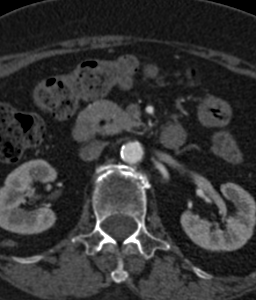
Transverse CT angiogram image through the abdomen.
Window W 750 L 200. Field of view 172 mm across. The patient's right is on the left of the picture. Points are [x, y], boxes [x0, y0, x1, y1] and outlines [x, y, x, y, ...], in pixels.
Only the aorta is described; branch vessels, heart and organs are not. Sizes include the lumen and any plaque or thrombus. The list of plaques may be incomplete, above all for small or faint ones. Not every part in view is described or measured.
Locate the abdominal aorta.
[120, 141, 142, 163].
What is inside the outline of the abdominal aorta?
Contrast-filled lumen: [133, 154]. Calcified plaque: [122, 154], along the right wall.
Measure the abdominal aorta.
About 16 mm across.
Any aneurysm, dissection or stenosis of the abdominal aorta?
No aneurysm, dissection or stenosis.